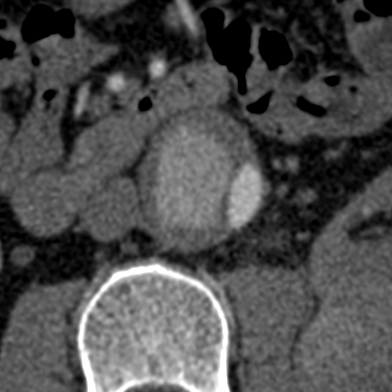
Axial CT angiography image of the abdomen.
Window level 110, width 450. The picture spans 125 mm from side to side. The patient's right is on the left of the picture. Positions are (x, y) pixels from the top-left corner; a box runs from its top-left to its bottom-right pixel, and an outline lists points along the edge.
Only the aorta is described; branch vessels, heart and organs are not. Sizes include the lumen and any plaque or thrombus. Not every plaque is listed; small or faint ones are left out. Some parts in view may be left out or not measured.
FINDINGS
Abdominal aorta (142, 115)-(262, 244): dissection, with two lumens, about 40 mm across. True lumen: outline (246, 162) (258, 170) (262, 194) (254, 214) (243, 225) (233, 227) (228, 208) (230, 182), on the left side. False lumen: outline (180, 125) (205, 134) (207, 140) (213, 137) (214, 143) (225, 151) (218, 159) (227, 159) (231, 166) (214, 214) (215, 224) (209, 221) (201, 227) (172, 224) (170, 217) (163, 223) (163, 217) (158, 214) (153, 190) (158, 185) (160, 151) (169, 143) (169, 138) (179, 133), about 110 HU. Non-calcified plaque or thrombus: outline (223, 196) (227, 197) (227, 225) (236, 229) (232, 236) (224, 234) (222, 240) (210, 244) (192, 244) (165, 231) (166, 226) (172, 228) (176, 224) (192, 230) (214, 226), along the posterior wall; outline (188, 115) (232, 121) (246, 135) (254, 161) (233, 169) (214, 133) (207, 136) (203, 124) (198, 129) (180, 124) (159, 151) (157, 184) (151, 191) (160, 216) (156, 222) (142, 194) (144, 167) (160, 135), along the anterior wall.
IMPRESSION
Dissection of the abdominal aorta.